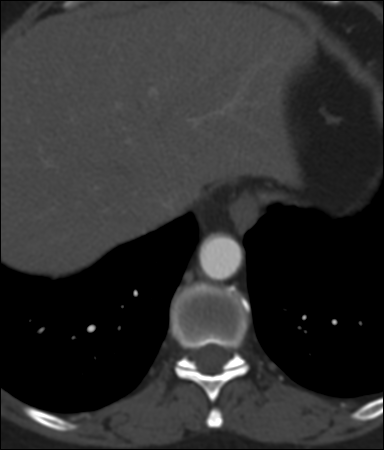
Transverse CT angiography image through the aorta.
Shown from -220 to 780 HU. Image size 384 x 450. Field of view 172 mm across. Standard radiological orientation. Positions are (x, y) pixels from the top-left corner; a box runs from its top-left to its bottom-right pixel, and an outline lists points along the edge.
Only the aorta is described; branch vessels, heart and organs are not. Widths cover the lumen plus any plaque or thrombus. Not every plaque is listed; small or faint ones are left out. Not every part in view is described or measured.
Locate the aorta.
Outline (212, 234) (229, 236) (240, 247) (239, 266) (224, 279) (210, 278) (200, 265) (201, 245).
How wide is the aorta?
Measuring 21 by 18 mm.
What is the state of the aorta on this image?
Unremarkable.
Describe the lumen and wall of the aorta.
Lumen: about 440 HU.